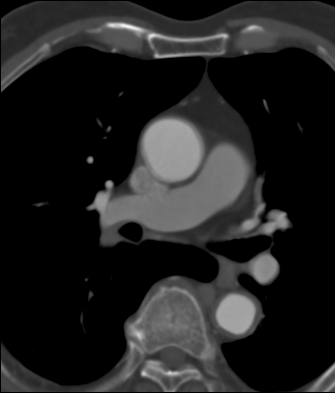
Axial CT angiogram image of the chest.
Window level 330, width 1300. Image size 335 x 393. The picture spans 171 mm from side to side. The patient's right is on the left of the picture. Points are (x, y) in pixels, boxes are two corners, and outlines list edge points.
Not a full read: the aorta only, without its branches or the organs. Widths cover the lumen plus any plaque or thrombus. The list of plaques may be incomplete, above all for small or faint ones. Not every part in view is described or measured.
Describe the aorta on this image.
[{"segment": "ascending aorta", "location": "(141, 118)-(203, 181)", "finding": "no aneurysm, dissection or stenosis", "size": "measuring 33 by 32 mm", "contrast-filled lumen": "near 480 HU"},
{"segment": "descending thoracic aorta", "location": "(216, 293)-(254, 333)", "finding": "no aneurysm, dissection or stenosis", "size": "about 20 mm across", "contrast-filled lumen": "near 510 HU"}]